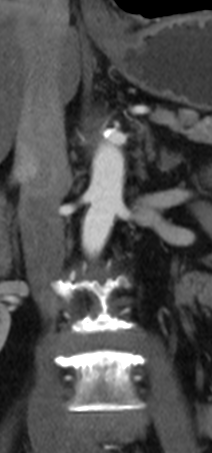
Coronal CT angiography reformat of the abdominal aorta.
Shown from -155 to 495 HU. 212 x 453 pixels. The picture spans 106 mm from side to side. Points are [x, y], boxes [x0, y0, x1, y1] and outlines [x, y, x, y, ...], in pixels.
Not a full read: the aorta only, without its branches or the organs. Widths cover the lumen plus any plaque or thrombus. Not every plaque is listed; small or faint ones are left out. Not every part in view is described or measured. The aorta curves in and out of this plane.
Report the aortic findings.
Aorta from the diaphragm to the abdominal part outline [109, 126, 114, 126, 117, 133, 125, 136, 125, 140, 113, 144, 122, 158, 122, 208, 113, 216, 99, 250, 88, 250, 83, 239, 84, 222, 92, 203, 85, 195, 94, 179, 99, 149, 111, 142, 102, 135, 103, 129]: single lumen, without aneurysm or stenosis, only partly in this plane. Wall calcification: [107, 133].